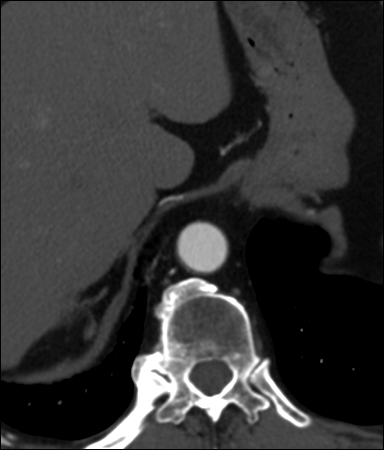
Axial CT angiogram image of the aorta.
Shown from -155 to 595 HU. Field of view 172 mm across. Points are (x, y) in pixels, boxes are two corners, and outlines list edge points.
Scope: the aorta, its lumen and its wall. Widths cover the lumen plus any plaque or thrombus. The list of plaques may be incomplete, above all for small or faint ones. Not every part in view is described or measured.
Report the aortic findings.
Aorta (177, 222)-(227, 272): single lumen, without aneurysm or stenosis, diameter about 23 mm.